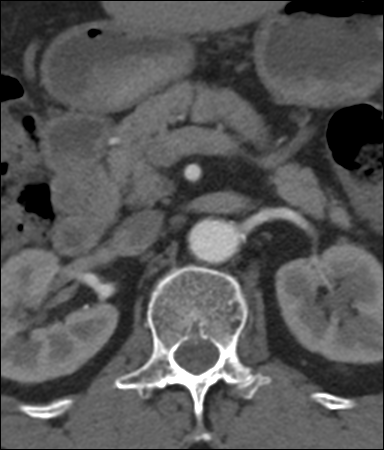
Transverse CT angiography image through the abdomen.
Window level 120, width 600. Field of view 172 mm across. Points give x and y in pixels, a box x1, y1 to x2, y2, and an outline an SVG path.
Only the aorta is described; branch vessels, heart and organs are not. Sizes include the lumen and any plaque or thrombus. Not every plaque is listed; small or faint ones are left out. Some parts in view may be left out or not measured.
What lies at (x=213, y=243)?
Patent lumen of the abdominal aorta.
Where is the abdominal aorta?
x1=191 y1=222 x2=237 y2=260.
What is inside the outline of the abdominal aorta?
Patent lumen: near 250 HU.
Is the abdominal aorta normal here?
No aneurysm, dissection or stenosis.
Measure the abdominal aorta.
22 x 17 mm.